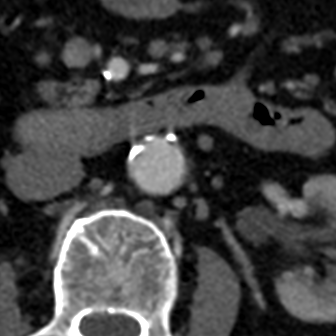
Axial CT angiography image of the abdomen.
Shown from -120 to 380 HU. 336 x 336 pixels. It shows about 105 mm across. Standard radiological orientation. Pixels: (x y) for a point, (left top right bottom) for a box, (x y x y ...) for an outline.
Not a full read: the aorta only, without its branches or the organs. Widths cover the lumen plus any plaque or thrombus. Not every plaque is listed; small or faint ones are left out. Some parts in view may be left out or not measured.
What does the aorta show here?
Abdominal aorta (128 137 183 192): not aneurysmal, dissected or narrowed, measuring 18 by 17 mm. Lumen: near 200 HU. Calcified plaque: (134 151), along the right anterior wall; (170 137), on the left anterior side.